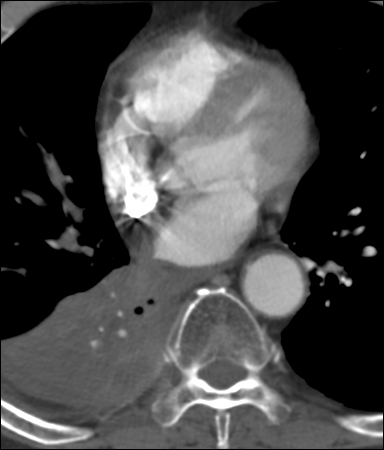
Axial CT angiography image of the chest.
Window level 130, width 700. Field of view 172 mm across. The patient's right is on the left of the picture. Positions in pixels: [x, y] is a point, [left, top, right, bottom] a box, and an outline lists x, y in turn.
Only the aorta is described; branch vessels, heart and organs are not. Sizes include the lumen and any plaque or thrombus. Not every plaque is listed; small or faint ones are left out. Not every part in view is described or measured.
Aorta:
Descending thoracic aorta [242, 252, 305, 315]: not aneurysmal, dissected or narrowed, measuring 29 by 29 mm. Contrast-filled lumen: near 260 HU.
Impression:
No aneurysm, dissection or stenosis here.